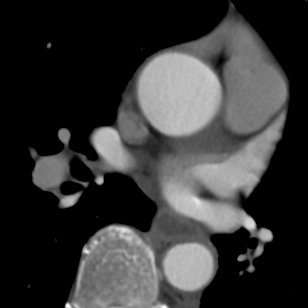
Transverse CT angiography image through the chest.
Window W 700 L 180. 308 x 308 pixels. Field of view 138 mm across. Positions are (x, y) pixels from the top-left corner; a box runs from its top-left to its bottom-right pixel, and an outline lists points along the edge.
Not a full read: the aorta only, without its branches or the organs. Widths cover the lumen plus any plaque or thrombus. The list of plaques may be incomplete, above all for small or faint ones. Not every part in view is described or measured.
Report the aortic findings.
Ascending aorta (139, 53)-(219, 133): borderline calibre; not dissected or narrowed, diameter about 36 mm.
Descending thoracic aorta (164, 244)-(211, 289): single lumen, without aneurysm or stenosis, 22 x 21 mm.